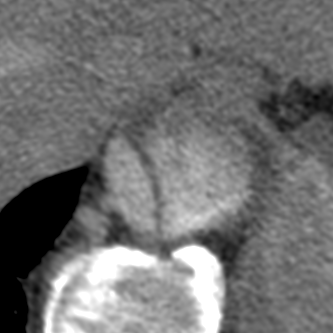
Axial CT angiogram image of the chest.
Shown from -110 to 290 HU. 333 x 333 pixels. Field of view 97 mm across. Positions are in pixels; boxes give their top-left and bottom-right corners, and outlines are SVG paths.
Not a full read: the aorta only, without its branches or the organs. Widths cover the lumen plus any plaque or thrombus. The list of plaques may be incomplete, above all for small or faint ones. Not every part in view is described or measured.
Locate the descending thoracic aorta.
x1=106 y1=102 x2=247 y2=239.
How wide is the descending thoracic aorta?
Diameter about 40 mm.
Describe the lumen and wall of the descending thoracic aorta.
True lumen: (x=135, y=203), on the right side. False lumen: (x=186, y=199), on the left posterior side, about 150 HU.
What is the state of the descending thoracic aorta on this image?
Dissected and aneurysmal.